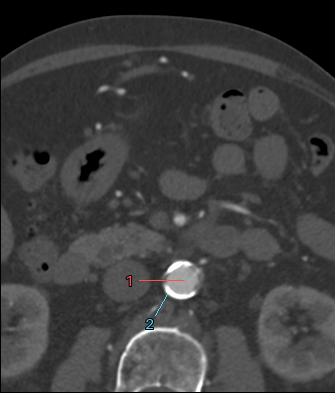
Transverse CT angiogram image through the abdomen.
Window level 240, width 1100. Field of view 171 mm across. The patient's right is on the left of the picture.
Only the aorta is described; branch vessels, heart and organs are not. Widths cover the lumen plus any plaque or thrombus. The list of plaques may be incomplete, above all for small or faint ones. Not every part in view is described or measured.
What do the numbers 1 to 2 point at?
1. Patent lumen of the abdominal aorta.
2. Wall calcification in the abdominal aorta.
Wall thickening (plaque or thrombus) of the abdominal aorta. Aortic wall calcification.